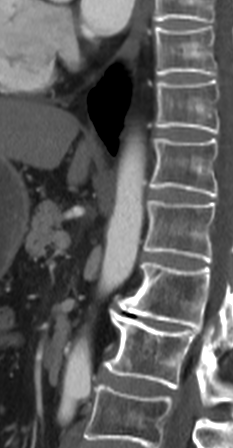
Sagittal CT angiogram reformat of the abdominal aorta.
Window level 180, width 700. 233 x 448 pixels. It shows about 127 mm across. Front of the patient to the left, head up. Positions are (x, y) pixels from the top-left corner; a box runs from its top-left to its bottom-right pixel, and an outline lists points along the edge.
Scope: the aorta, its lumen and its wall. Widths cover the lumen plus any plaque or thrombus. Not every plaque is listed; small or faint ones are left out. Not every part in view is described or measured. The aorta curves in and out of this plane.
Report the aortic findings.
Abdominal aorta outline (130, 149) (140, 153) (138, 158) (141, 162) (138, 199) (140, 224) (135, 253) (126, 275) (112, 286) (103, 286) (105, 291) (100, 297) (93, 297) (94, 284) (106, 282) (104, 262) (108, 233) (116, 210) (122, 167): not aneurysmal, dissected or narrowed, only partly in this plane. Non-calcified plaque or thrombus: (97, 291), about 40 HU.
Abdominal aorta (65, 349)-(89, 398): not aneurysmal, dissected or narrowed, cut off-center by this plane.